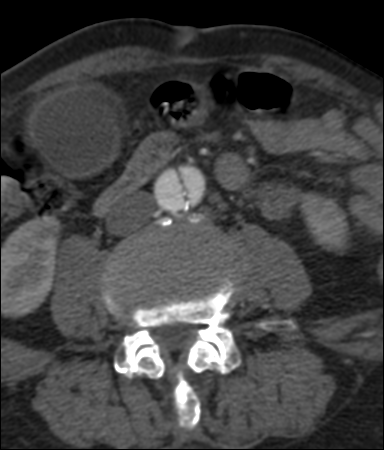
Transverse CT angiography image through the abdomen.
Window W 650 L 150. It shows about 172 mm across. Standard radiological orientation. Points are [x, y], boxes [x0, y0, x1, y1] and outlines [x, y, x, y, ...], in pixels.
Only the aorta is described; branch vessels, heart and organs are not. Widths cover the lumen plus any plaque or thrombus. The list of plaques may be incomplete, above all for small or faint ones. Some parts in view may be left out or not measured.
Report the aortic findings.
Abdominal aorta [156, 168, 201, 210]: dissection, with two lumens, 22 x 18 mm. True lumen: outline [170, 171, 176, 174, 183, 201, 183, 207, 176, 210, 172, 210, 168, 204, 163, 207, 156, 192, 159, 179], along the right wall, near 250 HU. False lumen: outline [182, 168, 192, 168, 201, 178, 201, 193, 194, 203, 190, 203, 189, 189, 185, 184], on the left side, about 250 HU. Wall calcification: [186, 207], along the posterior wall.